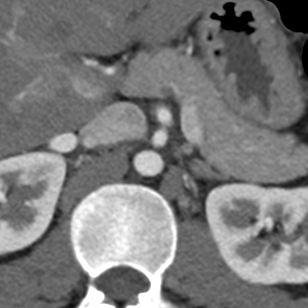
Axial CT angiogram image of the aorta.
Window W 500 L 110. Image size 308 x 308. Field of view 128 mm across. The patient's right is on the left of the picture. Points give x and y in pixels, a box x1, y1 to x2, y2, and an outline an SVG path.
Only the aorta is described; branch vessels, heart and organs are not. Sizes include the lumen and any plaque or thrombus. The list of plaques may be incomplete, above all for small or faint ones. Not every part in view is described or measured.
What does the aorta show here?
Aorta: outline M144 152H152L159 157L160 167L154 173H142L136 167V158Z
- finding: no aneurysm, dissection or stenosis
- size: measuring 11 by 9 mm
- contrast-filled lumen: near 260 HU